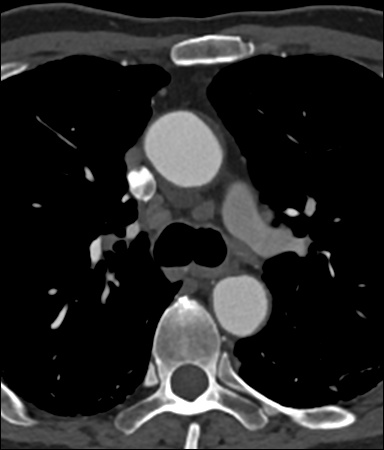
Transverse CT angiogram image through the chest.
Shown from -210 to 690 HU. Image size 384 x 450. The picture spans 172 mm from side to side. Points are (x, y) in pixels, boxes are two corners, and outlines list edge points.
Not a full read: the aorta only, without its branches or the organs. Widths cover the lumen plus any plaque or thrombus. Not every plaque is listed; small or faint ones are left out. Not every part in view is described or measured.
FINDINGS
Ascending aorta outline (179, 111) (196, 116) (210, 130) (221, 150) (221, 161) (215, 174) (200, 185) (179, 185) (167, 179) (146, 152) (146, 136) (149, 129) (161, 117): not aneurysmal, dissected or narrowed, diameter about 33 mm. Patent lumen: about 400 HU.
Descending thoracic aorta outline (240, 276) (248, 276) (257, 281) (266, 299) (263, 318) (245, 335) (232, 333) (222, 326) (216, 315) (213, 300) (213, 293) (220, 281): single lumen, without aneurysm or stenosis, measuring 27 by 24 mm.
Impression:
No aneurysm, dissection or stenosis here.